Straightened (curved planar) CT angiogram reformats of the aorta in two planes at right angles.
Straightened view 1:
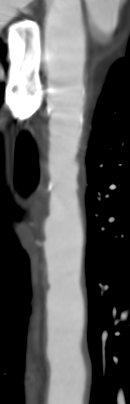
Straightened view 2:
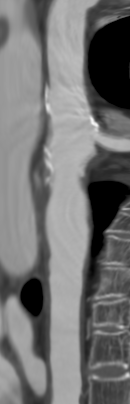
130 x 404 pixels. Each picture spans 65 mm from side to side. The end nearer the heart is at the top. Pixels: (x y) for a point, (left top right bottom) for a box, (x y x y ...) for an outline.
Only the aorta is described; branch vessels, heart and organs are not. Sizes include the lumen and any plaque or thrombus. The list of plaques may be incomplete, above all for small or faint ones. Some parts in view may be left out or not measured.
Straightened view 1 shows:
[{"segment": "aorta from the ascending part to the descending thoracic part", "location": "outline (45 0 80 0 85 32 83 128 88 132 82 163 81 260 89 359 84 360 83 403 47 403 50 365 43 347 47 318 42 282 46 277 43 224 49 203 49 123 43 121 47 114 42 59)", "finding": "not aneurysmal, dissected or narrowed", "size": "greatest width here about 22 mm", "non-calcified wall material": "(45 282); outline (85 130 88 132 82 163 84 186 81 201 83 204 80 205 77 194 79 164 76 156); (84 349)", "wall calcification": "(49 108); (50 186); (80 119)"}]
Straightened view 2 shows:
[{"segment": "aorta from the ascending part to the descending thoracic part", "location": "outline (53 0 81 0 87 7 83 84 91 115 108 137 106 154 98 167 90 169 85 185 91 231 84 260 78 403 51 403 52 371 46 350 47 209 42 171 50 132 42 93 49 84 47 26)", "finding": "not aneurysmal, dissected or narrowed", "size": "greatest width here about 28 mm", "non-calcified wall material": "(47 257); (98 157)", "wall calcification": "(48 107); (50 165); (93 123)"}]
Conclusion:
No aneurysm, dissection or stenosis here. Calcified plaque and non-calcified plaque or thrombus.